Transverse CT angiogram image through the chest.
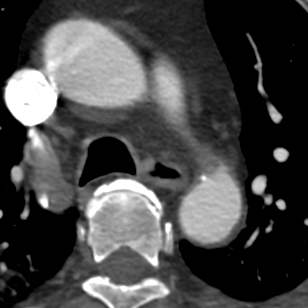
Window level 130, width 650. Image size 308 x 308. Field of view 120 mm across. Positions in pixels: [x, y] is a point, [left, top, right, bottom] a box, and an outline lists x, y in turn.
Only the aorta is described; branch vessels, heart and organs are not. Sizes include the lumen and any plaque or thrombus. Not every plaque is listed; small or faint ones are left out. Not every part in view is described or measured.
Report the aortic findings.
[{"segment": "ascending aorta", "location": "[45, 21, 144, 105]", "finding": "not aneurysmal, dissected or narrowed", "size": "short axis about 30 mm (oblique cut)"},
{"segment": "descending aorta", "location": "[179, 171, 246, 246]", "finding": "single lumen, without aneurysm or stenosis", "size": "short axis about 25 mm (oblique cut)", "patent lumen": "outline [219, 175, 227, 175, 237, 189, 239, 216, 220, 239, 202, 241, 185, 231, 181, 223, 181, 208, 186, 197, 200, 183, 206, 183]", "non-calcified plaque or thrombus": "outline [241, 195, 246, 198, 246, 218, 235, 237, 221, 246, 195, 244, 196, 239, 216, 242, 229, 232, 240, 216], on the left posterior side, about 20 HU"}]